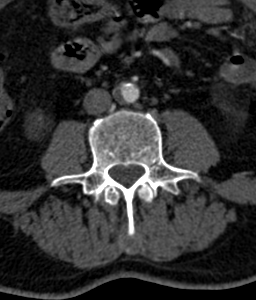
Axial CT angiography image of the abdomen.
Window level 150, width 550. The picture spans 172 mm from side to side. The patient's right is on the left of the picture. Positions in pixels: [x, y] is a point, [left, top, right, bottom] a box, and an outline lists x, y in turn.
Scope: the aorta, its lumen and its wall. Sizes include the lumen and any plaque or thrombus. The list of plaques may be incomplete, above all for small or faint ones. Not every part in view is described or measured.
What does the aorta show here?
Abdominal aorta: [114, 83, 138, 103]
- finding: thickened wall, lumen only mildly narrowed
- size: 17 x 14 mm
- lumen: [131, 93], along the left wall, taking 55% of the vessel's area, near 230 HU